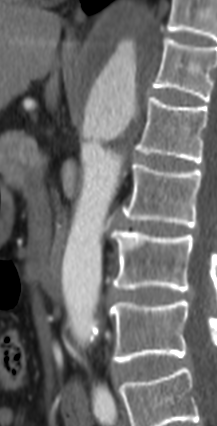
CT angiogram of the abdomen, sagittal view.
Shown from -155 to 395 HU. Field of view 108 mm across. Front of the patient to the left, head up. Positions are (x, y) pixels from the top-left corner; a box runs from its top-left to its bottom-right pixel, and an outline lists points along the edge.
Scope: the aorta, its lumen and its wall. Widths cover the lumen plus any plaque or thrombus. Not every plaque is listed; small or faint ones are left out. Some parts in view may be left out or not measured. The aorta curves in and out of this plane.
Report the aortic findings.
Aorta from the descending thoracic part to the abdominal part: outline (114, 5) (143, 5) (156, 23) (158, 45) (158, 71) (145, 85) (138, 134) (117, 179) (85, 164) (83, 169) (79, 161) (83, 45)
- finding: dissected, with a true and a false lumen
- size: greatest width here about 35 mm
- true lumen: outline (84, 142) (87, 142) (94, 150) (99, 152) (110, 150) (119, 157) (116, 179) (84, 164) (82, 155)
- false lumen: (110, 105), about 210 HU
- non-calcified wall material: (82, 139); (125, 23)
Abdominal aorta: outline (84, 165) (90, 167) (91, 170) (101, 172) (102, 175) (111, 177) (112, 180) (117, 180) (99, 236) (101, 280) (94, 309) (100, 310) (99, 314) (103, 324) (102, 329) (95, 333) (91, 341) (79, 341) (74, 334) (67, 314) (68, 307) (61, 280) (65, 248) (83, 188)
- finding: not aneurysmal, dissected or narrowed
- size: greatest width here about 19 mm
- non-calcified wall material: outline (95, 310) (100, 311) (103, 323) (101, 329) (98, 329) (96, 326) (98, 323) (93, 318)
- wall calcification: (95, 331)